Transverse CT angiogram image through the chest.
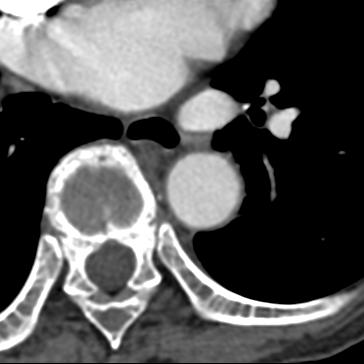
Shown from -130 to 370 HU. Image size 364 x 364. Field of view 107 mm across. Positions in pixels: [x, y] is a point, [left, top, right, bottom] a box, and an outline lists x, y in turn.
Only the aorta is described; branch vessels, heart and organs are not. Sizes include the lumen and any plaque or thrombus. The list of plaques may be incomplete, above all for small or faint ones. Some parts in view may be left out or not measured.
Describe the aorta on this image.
Descending thoracic aorta: [170, 154, 237, 226]
- finding: no aneurysm, dissection or stenosis
- size: diameter about 21 mm